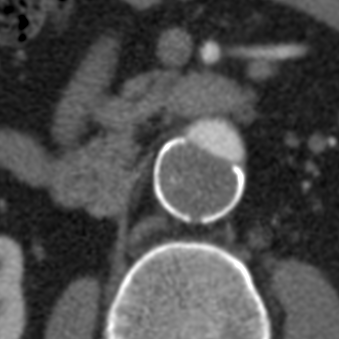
Axial CT angiography image of the abdomen.
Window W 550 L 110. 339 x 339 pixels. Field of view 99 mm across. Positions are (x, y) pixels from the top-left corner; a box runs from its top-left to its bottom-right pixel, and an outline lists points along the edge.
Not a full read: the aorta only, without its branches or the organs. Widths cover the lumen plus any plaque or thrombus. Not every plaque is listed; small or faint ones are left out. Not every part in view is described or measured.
FINDINGS
Abdominal aorta outline (201, 121) (221, 121) (236, 136) (243, 191) (221, 217) (209, 222) (183, 222) (168, 212) (154, 194) (154, 161) (168, 140) (187, 133): dissected segment, 30 x 26 mm. True lumen: (216, 138), along the left anterior wall. Non-calcified plaque or thrombus: outline (186, 140) (229, 160) (229, 171) (236, 177) (232, 183) (221, 178) (213, 186) (220, 190) (224, 205) (198, 217) (179, 212) (165, 191) (179, 172) (163, 169) (163, 163). Wall calcification: (167, 146), on the right side; (240, 178), on the left posterior side.
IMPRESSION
Dissection of the abdominal aorta. Calcified plaque.